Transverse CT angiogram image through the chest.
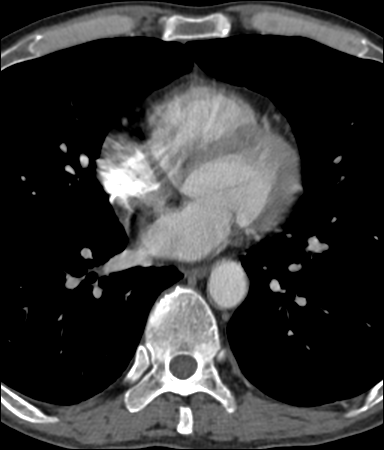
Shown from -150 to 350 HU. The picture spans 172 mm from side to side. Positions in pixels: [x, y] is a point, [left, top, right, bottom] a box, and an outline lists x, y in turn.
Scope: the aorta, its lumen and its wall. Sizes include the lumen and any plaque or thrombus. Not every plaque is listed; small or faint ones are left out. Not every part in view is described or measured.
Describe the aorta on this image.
Descending thoracic aorta [209, 261, 245, 308]: not aneurysmal, dissected or narrowed, about 16 mm wide, cut at a slant. Contrast-filled lumen: near 210 HU.